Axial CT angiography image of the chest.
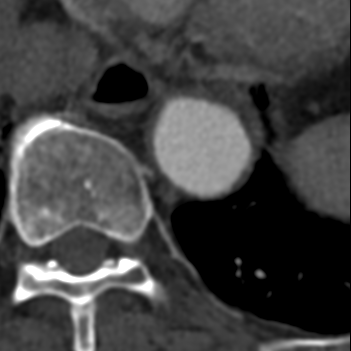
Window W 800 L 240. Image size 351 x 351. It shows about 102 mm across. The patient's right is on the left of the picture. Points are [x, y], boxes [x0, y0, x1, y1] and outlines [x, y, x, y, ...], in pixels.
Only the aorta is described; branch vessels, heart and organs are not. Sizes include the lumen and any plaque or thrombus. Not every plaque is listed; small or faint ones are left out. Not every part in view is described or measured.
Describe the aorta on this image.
Descending aorta: [154, 98, 249, 195]
- finding: not aneurysmal, dissected or narrowed
- size: 30 x 26 mm